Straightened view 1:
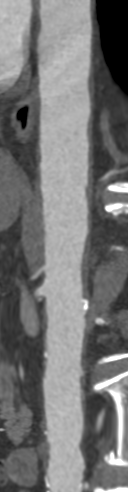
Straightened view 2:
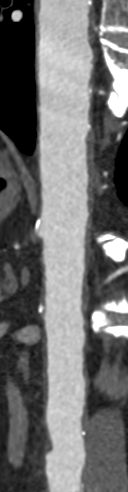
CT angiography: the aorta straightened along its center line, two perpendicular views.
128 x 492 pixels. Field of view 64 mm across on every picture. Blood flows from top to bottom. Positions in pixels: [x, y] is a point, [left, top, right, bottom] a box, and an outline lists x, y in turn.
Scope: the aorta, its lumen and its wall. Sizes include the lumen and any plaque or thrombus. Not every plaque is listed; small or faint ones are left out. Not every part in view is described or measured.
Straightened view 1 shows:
Aorta from the descending thoracic part to the abdominal part [35, 0, 93, 491]: no aneurysm, dissection or stenosis, up to about 26 mm wide on this picture. Non-calcified wall material: [46, 454]; [83, 359]; [84, 279]. Calcified plaque: [85, 306].
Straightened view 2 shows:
Aorta from the descending thoracic part to the abdominal part [33, 0, 96, 491]: not aneurysmal, dissected or narrowed, up to about 27 mm wide on this picture. Non-calcified wall material: [45, 365]; [89, 141]. Calcified plaque: [38, 222]; [40, 309]; [89, 2].
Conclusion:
No aneurysm, dissection or stenosis here. Calcified and non-calcified wall material.